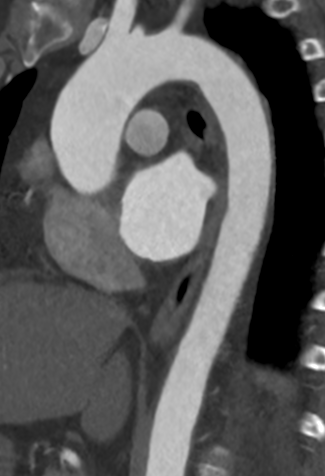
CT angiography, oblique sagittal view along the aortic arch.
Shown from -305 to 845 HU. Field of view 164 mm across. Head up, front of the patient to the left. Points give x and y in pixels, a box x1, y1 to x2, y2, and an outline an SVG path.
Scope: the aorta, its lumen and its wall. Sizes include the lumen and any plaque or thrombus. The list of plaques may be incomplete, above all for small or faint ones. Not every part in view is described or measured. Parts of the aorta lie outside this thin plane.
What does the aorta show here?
Aorta from the ascending part to the descending thoracic part outline M166 29L207 40L248 78L264 112L271 170L259 239L205 380L184 474L145 475L156 408L228 207L224 133L198 84L170 79L148 91L128 115L110 182H69L50 128L63 88L106 32Z: borderline in width in the ascending part, below aneurysm size; no dissection or stenosis, greatest width here about 36 mm.